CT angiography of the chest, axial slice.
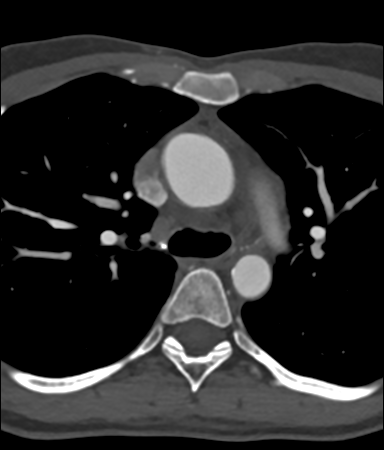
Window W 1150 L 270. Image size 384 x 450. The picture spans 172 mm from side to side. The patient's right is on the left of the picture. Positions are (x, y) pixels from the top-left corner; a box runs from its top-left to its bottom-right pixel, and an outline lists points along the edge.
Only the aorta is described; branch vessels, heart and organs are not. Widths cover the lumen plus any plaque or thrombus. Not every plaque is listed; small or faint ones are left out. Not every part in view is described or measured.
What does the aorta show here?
Ascending aorta: (165, 135)-(230, 204)
- finding: not aneurysmal, dissected or narrowed
- size: 34 x 28 mm
- patent lumen: near 480 HU
Descending thoracic aorta: (230, 257)-(267, 294)
- finding: not aneurysmal, dissected or narrowed
- size: about 17 mm across
- wall calcification: (233, 271), along the right wall